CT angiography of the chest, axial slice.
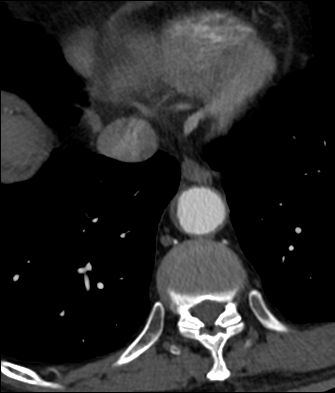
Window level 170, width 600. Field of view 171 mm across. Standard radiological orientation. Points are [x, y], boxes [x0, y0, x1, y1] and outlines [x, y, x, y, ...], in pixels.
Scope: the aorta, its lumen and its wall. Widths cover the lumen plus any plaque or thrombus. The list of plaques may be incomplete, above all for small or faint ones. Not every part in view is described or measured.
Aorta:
Descending thoracic aorta [172, 187, 224, 233]: not aneurysmal, dissected or narrowed, 28 x 24 mm. Non-calcified plaque or thrombus: [174, 215], along the right wall, about 40 HU.
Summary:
No aneurysm, dissection or stenosis here. Atherosclerosis, with non-calcified plaque or thrombus.